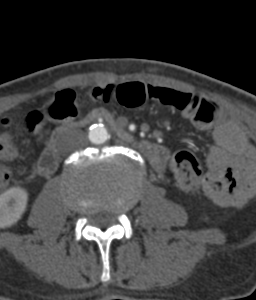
CT angiography of the abdomen, axial slice.
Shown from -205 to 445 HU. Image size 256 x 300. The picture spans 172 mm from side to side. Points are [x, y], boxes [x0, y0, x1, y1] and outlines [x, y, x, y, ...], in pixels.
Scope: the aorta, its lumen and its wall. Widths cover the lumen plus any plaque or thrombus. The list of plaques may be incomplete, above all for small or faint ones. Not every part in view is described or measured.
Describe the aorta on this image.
[{"segment": "abdominal aorta", "location": "outline [94, 124, 103, 124, 108, 129, 110, 138, 100, 143, 92, 142, 89, 138, 89, 128]", "finding": "single lumen, without aneurysm or stenosis", "size": "about 14 mm across", "contrast-filled lumen": "outline [97, 128, 104, 128, 107, 133, 107, 138, 100, 143, 92, 142, 89, 138, 89, 132]", "wall calcification": "[93, 126], on the anterior side"}]